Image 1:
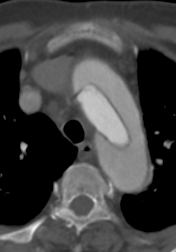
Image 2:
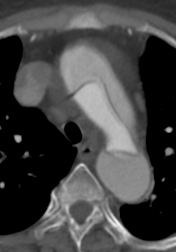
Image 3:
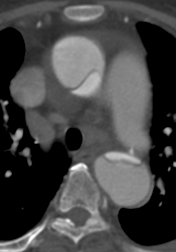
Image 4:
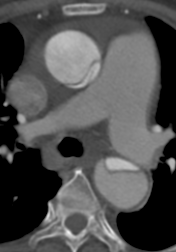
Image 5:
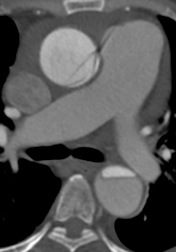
CT angiogram of the aorta, axial stack going downward.
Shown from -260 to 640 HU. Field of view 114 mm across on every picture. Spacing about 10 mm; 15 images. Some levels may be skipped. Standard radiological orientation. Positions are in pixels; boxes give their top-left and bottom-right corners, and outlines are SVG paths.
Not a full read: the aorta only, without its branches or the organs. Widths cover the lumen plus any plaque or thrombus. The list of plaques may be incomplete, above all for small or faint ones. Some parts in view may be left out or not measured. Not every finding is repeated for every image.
Image 4. Ascending aorta x1=45 y1=30 x2=100 y2=87: dissected, with a true and a false lumen, measuring 39 by 35 mm. True lumen: (x=89, y=76), on the left posterior side. False lumen: (x=70, y=55), about 320 HU. Descending aorta x1=94 y1=157 x2=147 y2=207: dissection, measuring 37 by 30 mm. True lumen: (x=118, y=164), on the anterior side. False lumen: (x=124, y=189), near 230 HU.
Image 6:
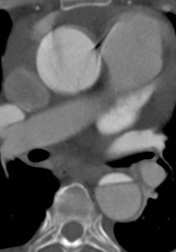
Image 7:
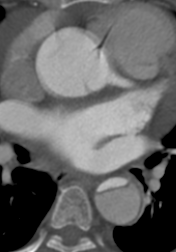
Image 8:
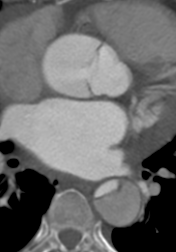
Image 7. Ascending aorta x1=35 y1=27 x2=108 y2=96: dissection, about 40 mm wide, cut at a slant. True lumen: (x=93, y=65), on the left posterior side. False lumen: (x=62, y=59), about 330 HU. Descending aorta x1=95 y1=177 x2=139 y2=223: dissection, 32 x 28 mm. True lumen: (x=112, y=183), on the anterior side. False lumen: (x=120, y=205), near 200 HU.
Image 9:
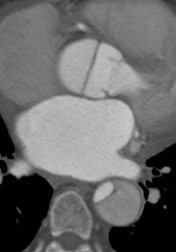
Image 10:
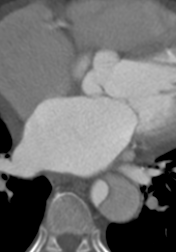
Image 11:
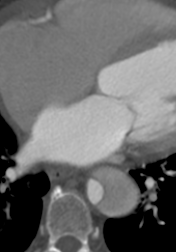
Image 11. Descending aorta x1=87 y1=167 x2=138 y2=216: dissected, with a true and a false lumen, short axis about 28 mm (oblique cut). True lumen: (x=95, y=191), along the right wall. False lumen: (x=121, y=196), near 180 HU.
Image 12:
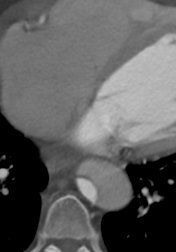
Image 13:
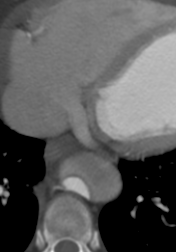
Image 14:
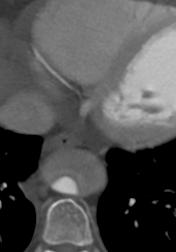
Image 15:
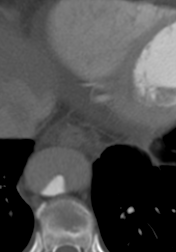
Image 12. Descending aorta x1=77 y1=159 x2=130 y2=208: dissection, with two lumens, short axis about 28 mm (oblique cut). True lumen: (x=88, y=188), on the right side. False lumen: (x=116, y=191), about 170 HU.
Conclusion:
Dissection of the ascending aorta, aortic arch and descending aorta, seen from images 1 to 15, widest on image 6 (short axis about 42 mm). Stanford type A dissection, since it involves the ascending aorta.